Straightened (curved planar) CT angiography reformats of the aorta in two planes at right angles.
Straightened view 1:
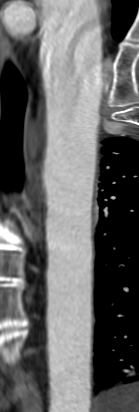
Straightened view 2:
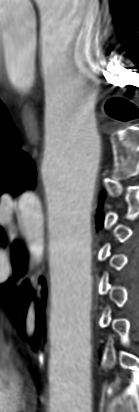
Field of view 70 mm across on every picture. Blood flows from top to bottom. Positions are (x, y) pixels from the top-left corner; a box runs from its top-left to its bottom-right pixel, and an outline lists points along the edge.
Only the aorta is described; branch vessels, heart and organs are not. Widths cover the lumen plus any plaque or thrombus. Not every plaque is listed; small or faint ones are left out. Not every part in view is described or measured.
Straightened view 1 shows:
Aorta from the ascending part to the descending thoracic part (39, 0)-(105, 411): not aneurysmal, dissected or narrowed, greatest width here about 30 mm. Non-calcified plaque or thrombus: outline (93, 201) (98, 206) (94, 228) (91, 226).
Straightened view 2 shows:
Aorta from the ascending part to the descending thoracic part (36, 0)-(102, 411): no aneurysm, dissection or stenosis, up to about 30 mm wide on this picture.
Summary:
No aneurysm, dissection or stenosis here. Atherosclerosis, with non-calcified plaque or thrombus.